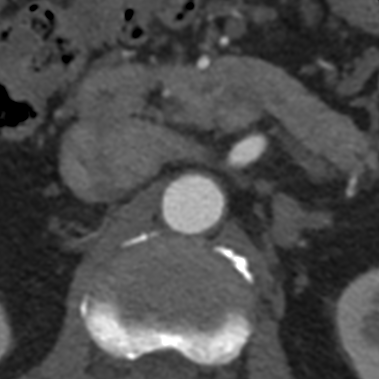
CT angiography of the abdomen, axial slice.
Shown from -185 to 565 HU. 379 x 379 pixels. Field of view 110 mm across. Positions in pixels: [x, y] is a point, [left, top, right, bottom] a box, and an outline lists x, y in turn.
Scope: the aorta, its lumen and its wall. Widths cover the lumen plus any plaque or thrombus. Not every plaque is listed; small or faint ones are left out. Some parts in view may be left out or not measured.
FINDINGS
Abdominal aorta [162, 174, 223, 233]: single lumen, without aneurysm or stenosis, about 18 mm across.
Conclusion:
No aneurysm, dissection or stenosis here.